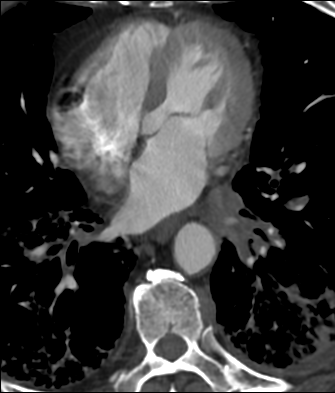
Axial CT angiography image of the chest.
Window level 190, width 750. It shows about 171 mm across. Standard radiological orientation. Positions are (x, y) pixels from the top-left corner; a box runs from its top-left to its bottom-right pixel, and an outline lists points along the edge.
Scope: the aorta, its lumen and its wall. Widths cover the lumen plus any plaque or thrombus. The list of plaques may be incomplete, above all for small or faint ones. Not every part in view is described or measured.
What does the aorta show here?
[{"segment": "descending thoracic aorta", "location": "outline (186, 225) (198, 225) (214, 237) (214, 261) (202, 273) (186, 273) (174, 261) (174, 239)", "finding": "no aneurysm, dissection or stenosis", "size": "measuring 26 by 22 mm", "contrast-filled lumen": "outline (186, 225) (198, 225) (203, 228) (210, 235) (214, 249) (210, 260) (191, 273) (179, 262) (176, 251) (179, 232)"}]